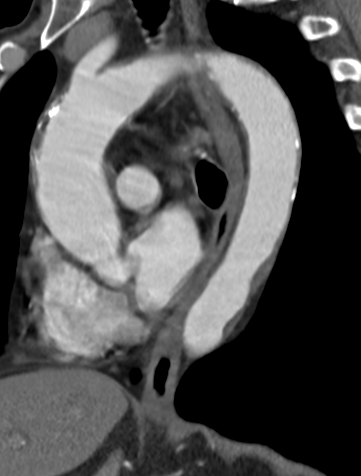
CT angiography, oblique sagittal view along the aortic arch.
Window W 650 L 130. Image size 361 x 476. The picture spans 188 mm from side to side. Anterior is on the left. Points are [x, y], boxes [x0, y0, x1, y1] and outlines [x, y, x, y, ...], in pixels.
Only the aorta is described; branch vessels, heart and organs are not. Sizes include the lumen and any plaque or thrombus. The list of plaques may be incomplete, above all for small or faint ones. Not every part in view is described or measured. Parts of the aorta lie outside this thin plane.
FINDINGS
Aorta from the ascending part to the arch outline [161, 57, 174, 57, 179, 65, 114, 129, 100, 156, 103, 183, 117, 221, 115, 255, 126, 263, 90, 263, 57, 239, 38, 203, 31, 151, 42, 147, 44, 135, 37, 124, 46, 110, 69, 92, 73, 79]: borderline calibre in the ascending part; not dissected or narrowed, up to about 35 mm wide on this picture. Calcified plaque: [54, 111].
Aorta from the arch to the descending thoracic part outline [209, 55, 251, 59, 287, 94, 282, 96, 297, 134, 294, 177, 299, 181, 291, 186, 294, 198, 270, 267, 229, 337, 209, 357, 175, 357, 182, 337, 178, 314, 190, 313, 223, 264, 249, 188, 247, 132, 234, 103, 214, 87, 219, 84, 206, 68]: not aneurysmal, dissected or narrowed, greatest width here about 26 mm. Non-calcified plaque or thrombus: outline [179, 314, 187, 315, 182, 334, 177, 331, 179, 327, 176, 322]; [249, 61]; outline [269, 254, 272, 262, 261, 278, 261, 286, 246, 310, 235, 319, 236, 325, 230, 329, 222, 346, 211, 352, 209, 357, 176, 357, 182, 341, 193, 350, 203, 352, 220, 340, 223, 326, 246, 299, 254, 271]. Calcified plaque: [293, 196]; [296, 143].
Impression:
Borderline calibre of the ascending aorta. Atherosclerosis, with calcified and non-calcified wall material.